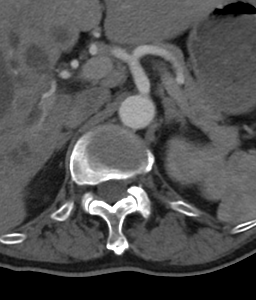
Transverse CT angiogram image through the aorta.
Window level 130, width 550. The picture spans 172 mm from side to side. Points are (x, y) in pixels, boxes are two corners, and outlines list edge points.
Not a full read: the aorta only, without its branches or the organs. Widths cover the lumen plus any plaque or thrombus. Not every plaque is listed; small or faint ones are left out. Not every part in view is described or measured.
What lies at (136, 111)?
Patent lumen of the aorta.
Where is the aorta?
(120, 95)-(153, 127).
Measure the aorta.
About 22 mm across.
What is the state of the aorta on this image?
Not aneurysmal, dissected or narrowed.
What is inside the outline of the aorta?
Patent lumen: about 210 HU.